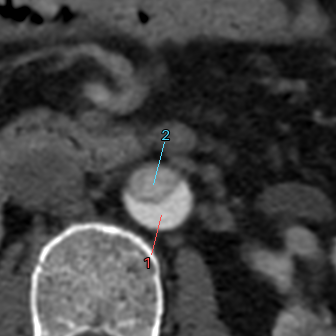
Transverse CT angiogram image through the abdomen.
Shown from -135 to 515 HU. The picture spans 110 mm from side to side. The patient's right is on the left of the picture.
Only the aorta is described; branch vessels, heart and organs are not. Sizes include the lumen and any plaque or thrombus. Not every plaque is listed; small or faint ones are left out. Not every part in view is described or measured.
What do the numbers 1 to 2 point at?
1. False lumen of the abdominal aorta.
2. True lumen of the abdominal aorta.
Dissection of the abdominal aorta.